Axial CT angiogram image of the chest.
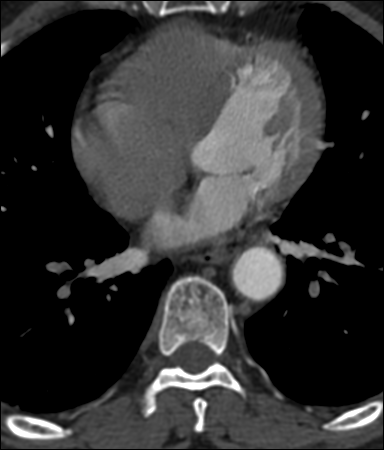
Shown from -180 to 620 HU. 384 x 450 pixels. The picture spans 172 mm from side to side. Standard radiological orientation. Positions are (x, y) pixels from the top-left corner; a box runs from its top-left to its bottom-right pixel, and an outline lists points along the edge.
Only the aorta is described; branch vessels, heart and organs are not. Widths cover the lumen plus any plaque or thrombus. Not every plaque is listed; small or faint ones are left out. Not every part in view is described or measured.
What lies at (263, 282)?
Lumen of the descending aorta.
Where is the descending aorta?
Outline (251, 249) (264, 249) (278, 261) (279, 283) (263, 297) (243, 293) (234, 279) (237, 263).
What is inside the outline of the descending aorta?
Lumen: about 380 HU.
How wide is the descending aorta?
Diameter about 21 mm.
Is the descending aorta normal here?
No aneurysm, dissection or stenosis.